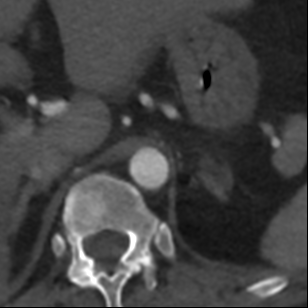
Axial CT angiography image of the aorta.
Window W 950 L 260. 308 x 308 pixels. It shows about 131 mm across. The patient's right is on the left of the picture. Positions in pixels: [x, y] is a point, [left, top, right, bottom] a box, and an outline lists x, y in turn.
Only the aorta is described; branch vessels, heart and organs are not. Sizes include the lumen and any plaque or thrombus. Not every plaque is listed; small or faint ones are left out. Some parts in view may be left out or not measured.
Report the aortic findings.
[{"segment": "aorta", "location": "outline [141, 149, 154, 149, 166, 161, 166, 178, 158, 186, 141, 185, 131, 174, 131, 160]", "finding": "unremarkable", "size": "17 x 16 mm", "lumen": "near 400 HU"}]